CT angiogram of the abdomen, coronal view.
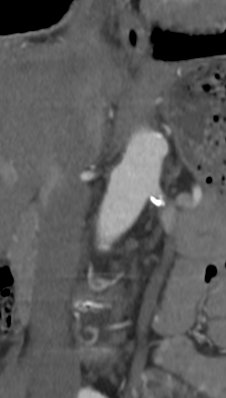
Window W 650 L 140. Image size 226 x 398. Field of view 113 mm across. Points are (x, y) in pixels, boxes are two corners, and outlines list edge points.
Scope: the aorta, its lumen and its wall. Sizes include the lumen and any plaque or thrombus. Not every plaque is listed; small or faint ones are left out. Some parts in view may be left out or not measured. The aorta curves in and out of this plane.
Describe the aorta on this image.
[{"segment": "abdominal aorta", "location": "outline (149, 130) (163, 133) (167, 146) (159, 163) (157, 185) (149, 197) (145, 198) (135, 217) (120, 233) (113, 238) (102, 238) (99, 231) (101, 211) (109, 191) (111, 176) (121, 164) (134, 135)", "finding": "single lumen, without aneurysm or stenosis", "size": "up to about 21 mm wide on this picture"}]